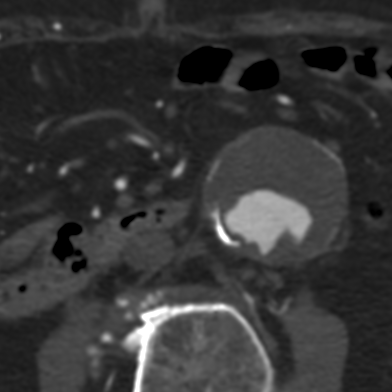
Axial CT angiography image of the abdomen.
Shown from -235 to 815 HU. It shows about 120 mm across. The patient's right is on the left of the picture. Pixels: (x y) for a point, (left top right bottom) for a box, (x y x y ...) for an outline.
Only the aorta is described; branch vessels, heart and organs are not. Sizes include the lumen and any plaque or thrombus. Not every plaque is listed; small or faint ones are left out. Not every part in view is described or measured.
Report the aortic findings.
Abdominal aorta: (208 127 345 264)
- finding: aneurysmal dilatation
- size: measuring 42 by 42 mm
- patent lumen: (261 216), on the right posterior side
- non-calcified wall material: (288 164), about 40 HU
- wall calcification: (224 237), on the right posterior side